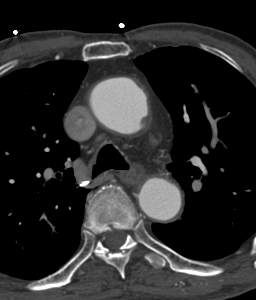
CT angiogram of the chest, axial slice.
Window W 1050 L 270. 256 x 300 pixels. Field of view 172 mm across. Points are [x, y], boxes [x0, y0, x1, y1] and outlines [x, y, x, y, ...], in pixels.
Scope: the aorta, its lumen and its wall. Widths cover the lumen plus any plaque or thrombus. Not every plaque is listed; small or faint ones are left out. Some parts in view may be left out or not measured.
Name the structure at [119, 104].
Patent lumen of the ascending aorta.
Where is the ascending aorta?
Outline [112, 78, 128, 78, 146, 97, 147, 119, 136, 131, 123, 133, 106, 126, 97, 118, 91, 107, 90, 98, 93, 89, 99, 83].
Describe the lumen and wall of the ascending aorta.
Patent lumen: near 470 HU. Non-calcified wall material: [143, 120], on the left posterior side.
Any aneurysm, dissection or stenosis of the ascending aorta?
Borderline calibre; not dissected or narrowed.
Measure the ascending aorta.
Short axis about 35 mm (oblique cut).
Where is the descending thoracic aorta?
Outline [152, 178, 163, 179, 175, 186, 179, 191, 180, 206, 177, 212, 168, 219, 157, 219, 149, 216, 139, 203, 139, 194, 143, 185].
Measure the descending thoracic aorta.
About 28 mm across.
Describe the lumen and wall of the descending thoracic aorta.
Patent lumen: about 450 HU.
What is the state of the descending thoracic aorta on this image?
Not aneurysmal, dissected or narrowed.